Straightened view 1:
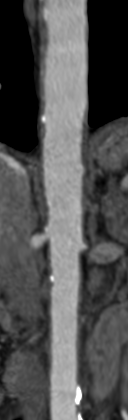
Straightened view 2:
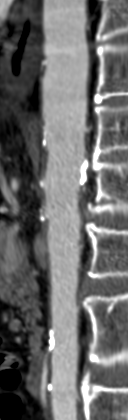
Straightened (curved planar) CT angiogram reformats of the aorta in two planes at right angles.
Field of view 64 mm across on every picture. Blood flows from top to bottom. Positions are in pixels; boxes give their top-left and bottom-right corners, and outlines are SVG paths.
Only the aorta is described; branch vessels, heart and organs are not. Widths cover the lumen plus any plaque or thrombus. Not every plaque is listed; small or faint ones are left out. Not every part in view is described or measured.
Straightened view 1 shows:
Aorta from the descending thoracic part to the abdominal part x1=38 y1=0 x2=87 y2=419: not aneurysmal, dissected or narrowed, greatest width here about 23 mm. Non-calcified wall material: (x=42, y=95); (x=45, y=32); (x=84, y=132). Wall calcification: (x=44, y=118); (x=52, y=278); (x=79, y=395); (x=80, y=419).
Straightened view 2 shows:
Aorta from the descending thoracic part to the abdominal part x1=38 y1=0 x2=90 y2=419: not aneurysmal, dissected or narrowed, up to about 24 mm wide on this picture. Non-calcified wall material: (x=42, y=73); (x=80, y=204). Wall calcification: (x=42, y=218); (x=51, y=342); (x=83, y=177).
Conclusion:
No aneurysm, dissection or stenosis here. Atherosclerosis, with calcified and non-calcified wall material.